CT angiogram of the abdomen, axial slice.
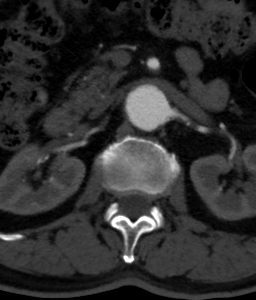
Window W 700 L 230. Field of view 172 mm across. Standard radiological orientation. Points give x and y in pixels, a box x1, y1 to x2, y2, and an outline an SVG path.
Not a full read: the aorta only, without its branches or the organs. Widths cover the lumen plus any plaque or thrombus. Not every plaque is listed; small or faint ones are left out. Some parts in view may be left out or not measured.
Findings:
Abdominal aorta x1=126 y1=85 x2=172 y2=129: dilated, about 30 mm across.
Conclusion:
Dilatation of the abdominal aorta.